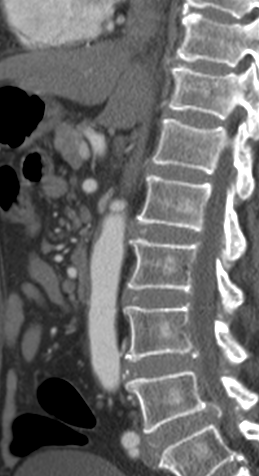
Sagittal CT angiography reformat of the abdominal aorta.
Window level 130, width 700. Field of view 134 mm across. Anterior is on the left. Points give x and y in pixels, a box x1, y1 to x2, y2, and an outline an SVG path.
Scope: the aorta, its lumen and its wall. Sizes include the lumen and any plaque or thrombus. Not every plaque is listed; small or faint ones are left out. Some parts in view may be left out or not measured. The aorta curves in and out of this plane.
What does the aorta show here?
Abdominal aorta x1=87 y1=215 x2=124 y2=388: no aneurysm, dissection or stenosis, greatest width here about 15 mm.